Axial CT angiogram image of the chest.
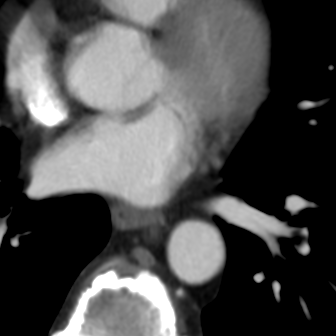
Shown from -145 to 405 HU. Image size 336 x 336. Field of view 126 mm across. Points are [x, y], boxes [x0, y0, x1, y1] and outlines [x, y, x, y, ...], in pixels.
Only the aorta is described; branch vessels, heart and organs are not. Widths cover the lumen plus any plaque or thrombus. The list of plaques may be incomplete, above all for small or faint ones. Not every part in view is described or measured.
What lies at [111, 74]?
Lumen of the proximal ascending aorta.
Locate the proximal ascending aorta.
Outline [109, 29, 132, 29, 145, 58, 158, 67, 158, 87, 133, 107, 91, 105, 71, 87, 69, 81, 71, 67, 92, 45, 100, 42].
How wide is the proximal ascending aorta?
Diameter about 31 mm.
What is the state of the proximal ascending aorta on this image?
Not aneurysmal, dissected or narrowed.
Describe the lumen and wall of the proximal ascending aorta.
Lumen: near 260 HU.
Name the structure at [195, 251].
Lumen of the descending aorta.
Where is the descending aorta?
Outline [185, 224, 206, 226, 217, 236, 219, 243, 219, 260, 215, 268, 200, 279, 182, 277, 171, 260, 171, 241].
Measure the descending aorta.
21 x 18 mm.
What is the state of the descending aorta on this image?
Unremarkable.
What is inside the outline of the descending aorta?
Lumen: about 250 HU.